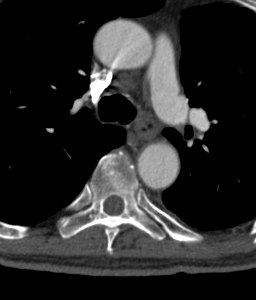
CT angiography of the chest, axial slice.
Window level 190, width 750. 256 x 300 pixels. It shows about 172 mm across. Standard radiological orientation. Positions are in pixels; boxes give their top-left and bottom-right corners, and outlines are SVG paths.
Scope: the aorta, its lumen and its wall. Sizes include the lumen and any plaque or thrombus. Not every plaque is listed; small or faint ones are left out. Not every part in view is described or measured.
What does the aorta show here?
Ascending aorta: x1=95 y1=19 x2=152 y2=68
- finding: slightly wide (borderline), with no dissection or stenosis
- size: measuring 39 by 33 mm
Descending aorta: x1=135 y1=139 x2=177 y2=190
- finding: wider than usual
- size: about 32 mm across
- non-calcified plaque or thrombus: outline M155 139L165 140L170 144L152 143L148 145L138 157L136 166L135 159L139 149L147 142Z, on the right anterior side